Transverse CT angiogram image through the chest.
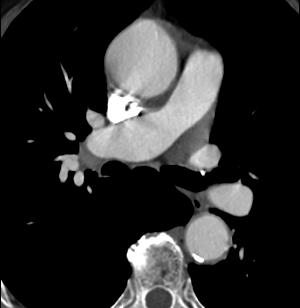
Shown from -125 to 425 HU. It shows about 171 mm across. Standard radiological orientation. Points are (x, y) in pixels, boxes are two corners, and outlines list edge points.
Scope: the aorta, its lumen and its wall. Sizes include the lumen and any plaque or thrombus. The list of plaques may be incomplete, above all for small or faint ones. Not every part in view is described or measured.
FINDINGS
Ascending aorta (103, 15)-(176, 101): mildly dilated, short axis about 40 mm (oblique cut).
Descending aorta (182, 215)-(233, 266): not aneurysmal, dissected or narrowed, measuring 30 by 30 mm. Contrast-filled lumen: outline (205, 216) (212, 216) (222, 223) (227, 236) (224, 242) (227, 247) (215, 258) (204, 260) (201, 256) (196, 255) (194, 251) (190, 252) (186, 238) (188, 229) (195, 219). Non-calcified plaque or thrombus: (223, 256), along the left posterior wall. Wall calcification: (197, 258), along the right posterior wall.
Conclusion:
Mild dilatation of the ascending aorta. Atherosclerosis, with calcified and non-calcified wall material.